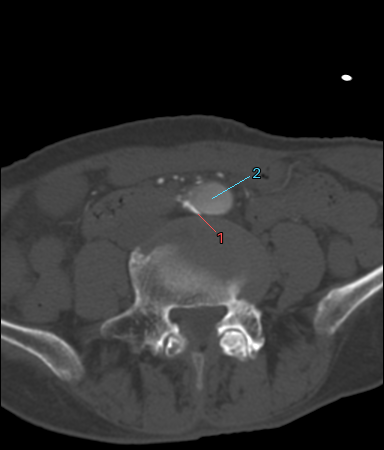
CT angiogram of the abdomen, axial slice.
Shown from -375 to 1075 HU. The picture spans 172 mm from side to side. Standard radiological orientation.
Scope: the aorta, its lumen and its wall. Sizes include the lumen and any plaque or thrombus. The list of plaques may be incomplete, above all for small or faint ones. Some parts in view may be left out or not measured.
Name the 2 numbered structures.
1. Wall calcification in the abdominal aorta.
2. Lumen of the abdominal aorta.
No aneurysm, dissection or stenosis here. Aortic wall calcification.